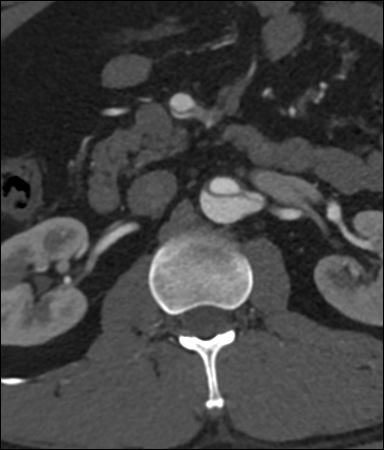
CT angiogram of the abdomen, axial slice.
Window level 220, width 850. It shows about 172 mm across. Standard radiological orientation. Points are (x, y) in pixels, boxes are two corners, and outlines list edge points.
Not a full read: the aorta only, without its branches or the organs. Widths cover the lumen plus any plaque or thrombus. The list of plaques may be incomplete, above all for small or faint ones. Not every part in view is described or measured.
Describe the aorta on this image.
Abdominal aorta: outline (214, 179) (230, 179) (237, 184) (246, 205) (246, 212) (239, 218) (233, 221) (216, 221) (204, 212) (201, 195)
- finding: dissection
- size: 21 x 19 mm
- true lumen: (223, 186), on the anterior side
- false lumen: (224, 209), on the posterior side, about 350 HU